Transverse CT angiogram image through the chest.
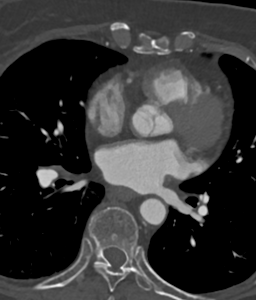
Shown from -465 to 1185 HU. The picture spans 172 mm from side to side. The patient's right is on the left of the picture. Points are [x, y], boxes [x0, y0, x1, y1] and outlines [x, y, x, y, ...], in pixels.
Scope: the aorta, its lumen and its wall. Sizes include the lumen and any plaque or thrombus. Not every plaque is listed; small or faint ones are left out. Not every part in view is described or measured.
FINDINGS
Descending aorta outline [149, 198, 156, 198, 165, 206, 165, 216, 159, 224, 144, 223, 142, 221, 139, 207]: not aneurysmal, dissected or narrowed, 19 x 18 mm.
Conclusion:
No aneurysm, dissection or stenosis here.